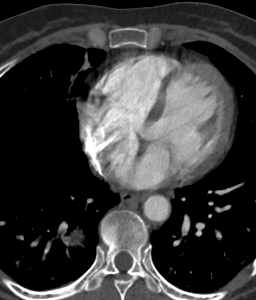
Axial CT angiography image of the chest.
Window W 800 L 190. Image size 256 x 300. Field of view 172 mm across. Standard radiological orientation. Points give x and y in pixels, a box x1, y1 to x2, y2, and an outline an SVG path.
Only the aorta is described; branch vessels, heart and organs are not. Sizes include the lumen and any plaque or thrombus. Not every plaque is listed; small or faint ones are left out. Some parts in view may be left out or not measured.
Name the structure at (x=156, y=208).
Contrast-filled lumen of the descending aorta.
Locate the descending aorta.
x1=145 y1=196 x2=167 y2=220.
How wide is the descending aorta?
Measuring 17 by 15 mm.
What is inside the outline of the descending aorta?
Contrast-filled lumen: near 340 HU.
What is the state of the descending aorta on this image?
Not aneurysmal, dissected or narrowed.